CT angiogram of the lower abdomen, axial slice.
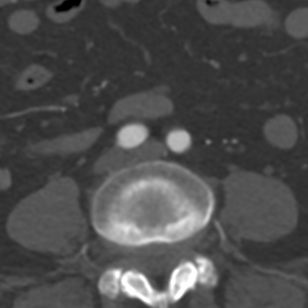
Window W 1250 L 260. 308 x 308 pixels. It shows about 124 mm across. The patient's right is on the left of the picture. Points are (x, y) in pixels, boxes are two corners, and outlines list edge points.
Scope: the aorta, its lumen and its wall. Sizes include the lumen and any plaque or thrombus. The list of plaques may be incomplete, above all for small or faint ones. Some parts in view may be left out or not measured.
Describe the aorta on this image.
Left iliac artery (168, 132)-(188, 149): single lumen, without aneurysm or stenosis, about 7 mm wide, cut at a slant. Contrast-filled lumen: about 520 HU.